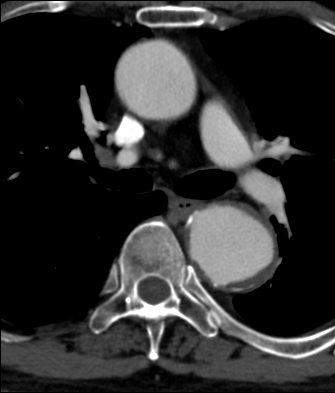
CT angiogram of the chest, axial slice.
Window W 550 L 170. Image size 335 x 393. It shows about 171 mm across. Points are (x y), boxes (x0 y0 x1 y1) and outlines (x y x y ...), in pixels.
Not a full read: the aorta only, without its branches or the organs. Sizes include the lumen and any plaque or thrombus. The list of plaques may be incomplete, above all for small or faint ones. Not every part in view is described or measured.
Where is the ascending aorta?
(117 41 194 118).
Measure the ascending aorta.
Measuring 42 by 38 mm.
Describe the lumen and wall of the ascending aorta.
Patent lumen: near 260 HU.
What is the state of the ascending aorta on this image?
Wider than usual; no dissection or stenosis.
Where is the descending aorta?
(186 206 275 287).
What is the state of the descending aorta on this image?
Aneurysmal.
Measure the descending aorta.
Measuring 49 by 40 mm.
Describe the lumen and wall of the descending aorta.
Patent lumen: about 250 HU. Non-calcified wall material: outline (271 260 274 262 269 273 255 285 248 287 228 285 230 282 243 280 256 274), along the left posterior wall; outline (242 208 258 215 270 227 274 237 272 238 256 219 244 213), on the left anterior side. Wall calcification: (190 220), on the right anterior side.